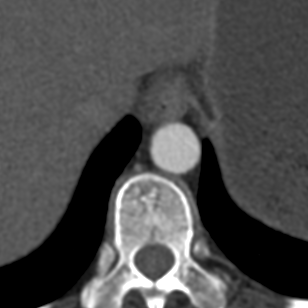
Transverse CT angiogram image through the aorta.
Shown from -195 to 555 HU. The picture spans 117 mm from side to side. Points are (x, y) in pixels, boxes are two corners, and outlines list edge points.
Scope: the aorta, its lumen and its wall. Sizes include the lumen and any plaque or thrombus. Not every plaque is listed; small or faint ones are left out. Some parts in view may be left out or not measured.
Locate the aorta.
(151, 124)-(198, 172).
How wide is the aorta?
Measuring 19 by 18 mm.
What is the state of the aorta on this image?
Normal.
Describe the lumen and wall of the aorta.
Patent lumen: about 340 HU.